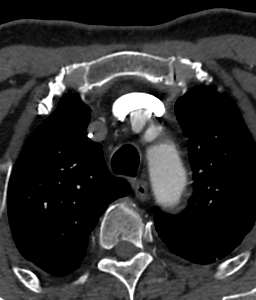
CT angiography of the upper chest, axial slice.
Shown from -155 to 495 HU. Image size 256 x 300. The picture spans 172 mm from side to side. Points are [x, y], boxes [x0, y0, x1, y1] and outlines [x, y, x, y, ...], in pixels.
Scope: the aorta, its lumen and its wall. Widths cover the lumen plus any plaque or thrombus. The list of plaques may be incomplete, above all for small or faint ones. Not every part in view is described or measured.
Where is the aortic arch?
[147, 142, 184, 201].
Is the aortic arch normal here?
Not aneurysmal, dissected or narrowed.
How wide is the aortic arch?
Cut lengthwise, about 21 mm wide.
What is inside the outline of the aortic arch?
Contrast-filled lumen: about 260 HU.